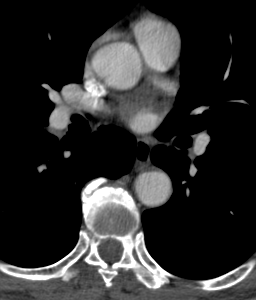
Transverse CT angiography image through the chest.
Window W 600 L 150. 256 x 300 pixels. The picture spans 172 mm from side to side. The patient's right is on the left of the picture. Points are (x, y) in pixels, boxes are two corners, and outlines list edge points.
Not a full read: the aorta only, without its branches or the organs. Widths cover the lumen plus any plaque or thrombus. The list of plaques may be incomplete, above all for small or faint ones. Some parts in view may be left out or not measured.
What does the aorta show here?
Proximal ascending aorta (92, 42)-(141, 88): no aneurysm, dissection or stenosis, 33 x 31 mm. Lumen: about 260 HU.
Descending thoracic aorta (133, 167)-(171, 205): no aneurysm, dissection or stenosis, measuring 26 by 26 mm. Lumen: (153, 188). Non-calcified wall material: (152, 169), along the right anterior wall.